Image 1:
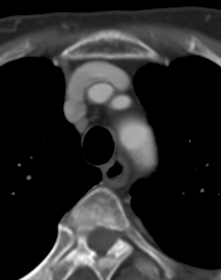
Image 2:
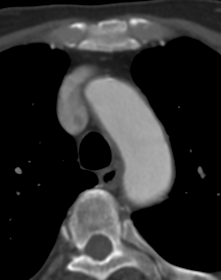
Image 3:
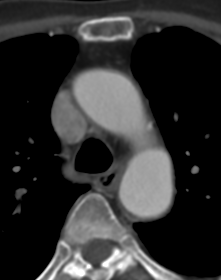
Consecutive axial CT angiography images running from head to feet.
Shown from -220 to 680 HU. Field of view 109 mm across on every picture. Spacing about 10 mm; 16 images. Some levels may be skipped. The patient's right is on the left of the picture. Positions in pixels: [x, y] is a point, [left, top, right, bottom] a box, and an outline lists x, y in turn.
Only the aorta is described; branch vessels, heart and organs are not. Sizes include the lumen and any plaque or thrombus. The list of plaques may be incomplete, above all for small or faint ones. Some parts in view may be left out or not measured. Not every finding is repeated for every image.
Image 1. Aortic arch outline [125, 121, 141, 122, 149, 130, 155, 151, 155, 161, 152, 164, 139, 161, 121, 143, 118, 129]: single lumen, without aneurysm or stenosis, cut off-center by this plane.
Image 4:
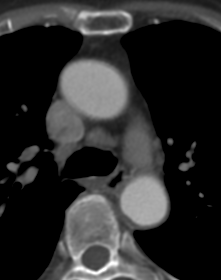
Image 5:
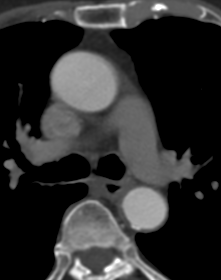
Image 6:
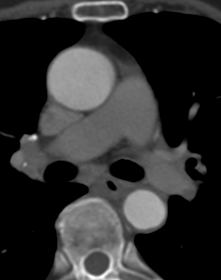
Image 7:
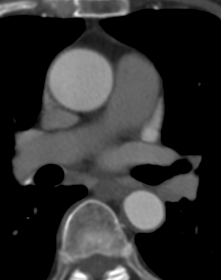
Image 4. Ascending aorta outline [87, 60, 108, 64, 124, 80, 127, 98, 123, 109, 112, 117, 91, 117, 76, 112, 68, 104, 61, 90, 61, 76, 64, 70, 73, 62]: no aneurysm, dissection or stenosis, about 28 mm wide, cut at a slant. Descending thoracic aorta outline [139, 175, 152, 175, 164, 188, 166, 211, 155, 224, 134, 226, 122, 214, 120, 194, 125, 186]: no aneurysm, dissection or stenosis, measuring 26 by 23 mm.
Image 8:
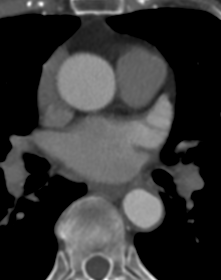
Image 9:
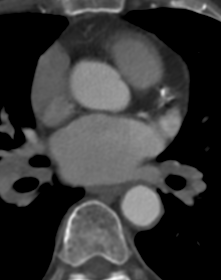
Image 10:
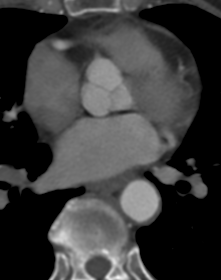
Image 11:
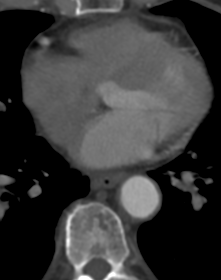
Image 9. Proximal ascending aorta outline [81, 61, 108, 65, 120, 75, 128, 88, 128, 101, 121, 109, 89, 108, 72, 94, 70, 75]: not aneurysmal, dissected or narrowed, about 22 mm wide, cut at a slant. Descending thoracic aorta outline [135, 186, 147, 186, 159, 198, 159, 213, 148, 225, 136, 225, 122, 212, 122, 200]: not aneurysmal, dissected or narrowed, 20 x 19 mm.
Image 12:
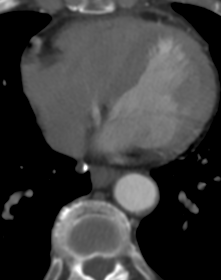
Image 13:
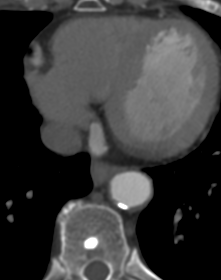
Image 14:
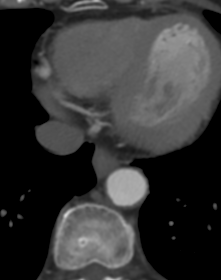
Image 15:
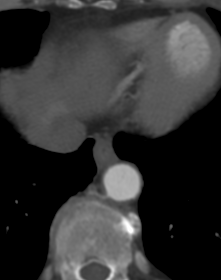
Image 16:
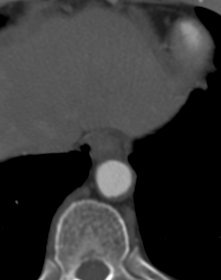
Image 14. Descending thoracic aorta outline [119, 169, 136, 170, 146, 181, 144, 195, 129, 206, 115, 204, 107, 193, 107, 179, 113, 171]: no aneurysm, dissection or stenosis, 20 x 19 mm.
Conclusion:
No aneurysm, dissection or stenosis on these images. Atherosclerosis, with calcified plaque.